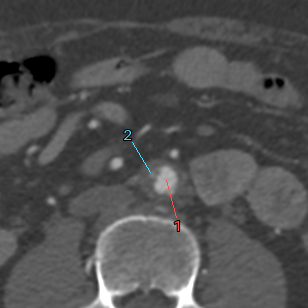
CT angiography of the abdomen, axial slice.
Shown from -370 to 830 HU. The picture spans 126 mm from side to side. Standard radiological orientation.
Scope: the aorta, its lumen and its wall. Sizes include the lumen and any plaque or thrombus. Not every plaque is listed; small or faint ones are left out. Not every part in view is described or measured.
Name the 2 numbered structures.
1. Contrast-filled lumen of the abdominal aorta.
2. Non-calcified wall material in the abdominal aorta.
Stenosis of the abdominal aorta.